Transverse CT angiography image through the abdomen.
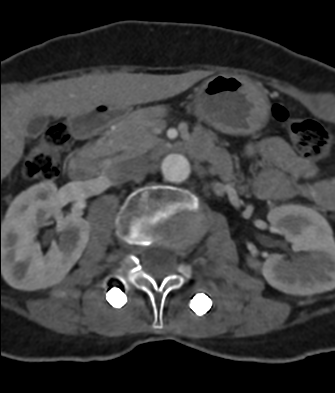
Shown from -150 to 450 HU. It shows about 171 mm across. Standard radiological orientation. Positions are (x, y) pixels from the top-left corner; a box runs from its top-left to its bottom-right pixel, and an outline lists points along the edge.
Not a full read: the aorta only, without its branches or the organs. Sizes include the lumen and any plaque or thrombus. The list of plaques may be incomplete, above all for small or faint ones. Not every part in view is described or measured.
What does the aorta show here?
Abdominal aorta: (162, 155)-(189, 181)
- finding: single lumen, without aneurysm or stenosis
- size: diameter about 14 mm
- patent lumen: about 240 HU